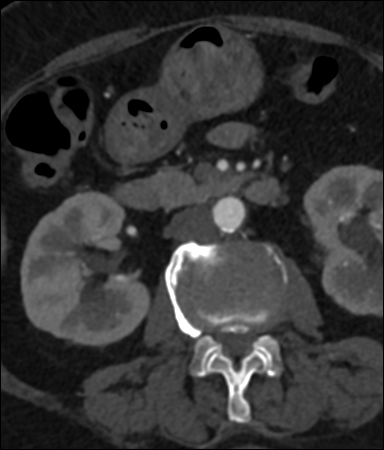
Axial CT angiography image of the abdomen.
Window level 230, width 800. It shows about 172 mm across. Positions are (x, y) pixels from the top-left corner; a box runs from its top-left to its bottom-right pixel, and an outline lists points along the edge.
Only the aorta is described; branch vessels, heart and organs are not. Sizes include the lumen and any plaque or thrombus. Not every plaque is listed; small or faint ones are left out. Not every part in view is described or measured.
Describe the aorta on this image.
Abdominal aorta (213, 198)-(243, 233): no aneurysm, dissection or stenosis, 16 x 14 mm.